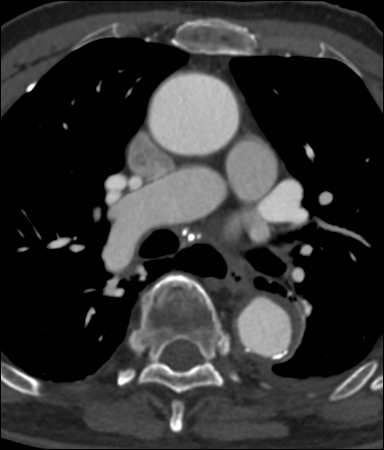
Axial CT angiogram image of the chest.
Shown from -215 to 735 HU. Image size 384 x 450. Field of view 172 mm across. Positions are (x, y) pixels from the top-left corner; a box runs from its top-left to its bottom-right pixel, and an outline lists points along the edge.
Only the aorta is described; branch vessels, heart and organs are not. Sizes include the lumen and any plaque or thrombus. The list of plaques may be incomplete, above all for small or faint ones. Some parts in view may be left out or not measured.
FINDINGS
Ascending aorta (149, 74)-(237, 153): slightly wide (borderline), with no dissection or stenosis, diameter about 38 mm.
Descending thoracic aorta (228, 290)-(302, 360): mild dilatation, about 32 mm across. Lumen: (264, 326). Non-calcified wall material: (292, 312), along the left anterior wall. Calcified plaque: (278, 356), on the left posterior side.
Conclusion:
Borderline calibre of the ascending aorta. Mild dilatation of the descending thoracic aorta. Calcified plaque and non-calcified plaque or thrombus.